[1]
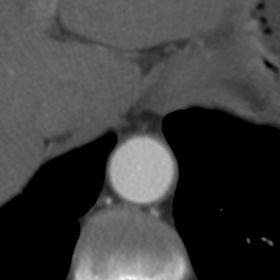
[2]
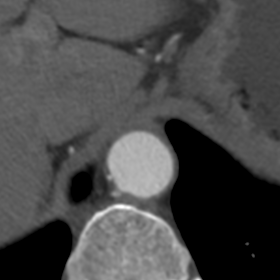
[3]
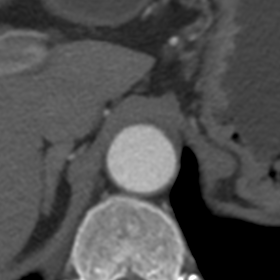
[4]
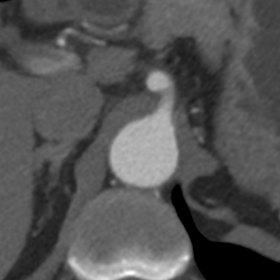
Consecutive axial CT angiography images running from head to feet.
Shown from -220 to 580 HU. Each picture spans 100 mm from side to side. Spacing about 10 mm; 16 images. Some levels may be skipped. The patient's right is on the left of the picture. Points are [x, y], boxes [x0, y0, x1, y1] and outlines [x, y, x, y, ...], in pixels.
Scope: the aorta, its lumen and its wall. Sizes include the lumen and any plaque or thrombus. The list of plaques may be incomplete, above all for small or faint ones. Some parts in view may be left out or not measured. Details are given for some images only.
Image 1. Descending aorta outline [133, 139, 154, 141, 163, 148, 171, 162, 169, 181, 152, 200, 127, 198, 112, 179, 112, 162, 116, 154]: no aneurysm, dissection or stenosis, 22 x 21 mm.
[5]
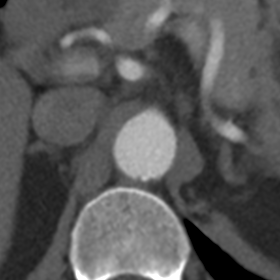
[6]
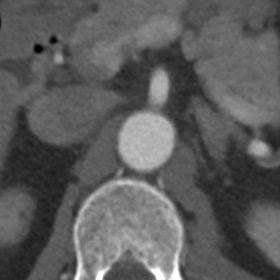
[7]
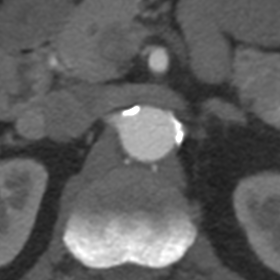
Image 5. Aorta outline [138, 115, 152, 115, 165, 122, 173, 132, 173, 156, 161, 174, 133, 176, 119, 164, 117, 138]: single lumen, without aneurysm or stenosis, diameter about 22 mm.
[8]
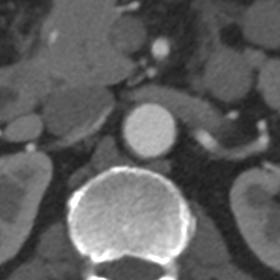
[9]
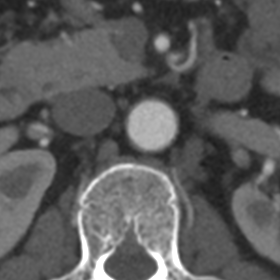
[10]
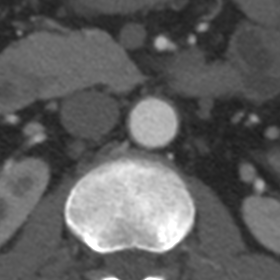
Image 10. Abdominal aorta outline [148, 100, 158, 100, 173, 111, 175, 130, 163, 144, 144, 144, 132, 132, 132, 112]: not aneurysmal, dissected or narrowed, 16 x 16 mm.
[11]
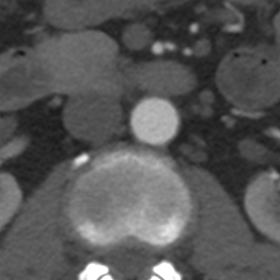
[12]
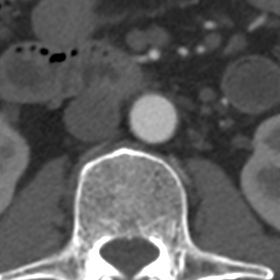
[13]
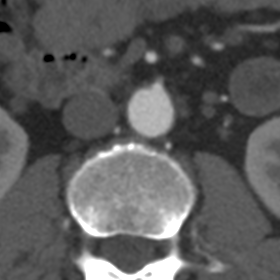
Image 11. Abdominal aorta outline [149, 100, 165, 102, 175, 113, 175, 130, 165, 140, 150, 142, 134, 128, 136, 110]: single lumen, without aneurysm or stenosis, 15 x 15 mm.
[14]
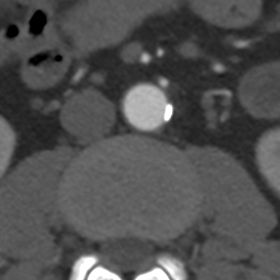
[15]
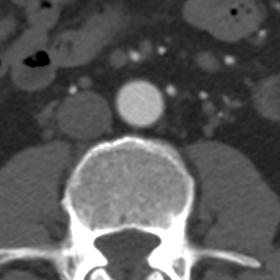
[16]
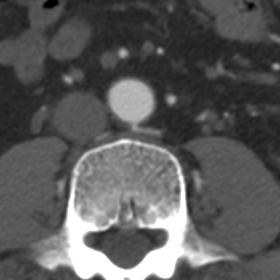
Image 15. Abdominal aorta outline [134, 83, 146, 83, 160, 97, 160, 111, 148, 123, 129, 121, 119, 109, 121, 91]: single lumen, without aneurysm or stenosis, 16 x 15 mm.
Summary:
No aneurysm, dissection or stenosis on these images. Atherosclerosis, with aortic wall calcification.